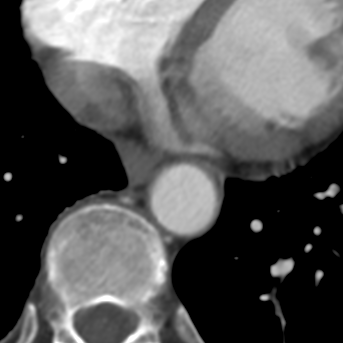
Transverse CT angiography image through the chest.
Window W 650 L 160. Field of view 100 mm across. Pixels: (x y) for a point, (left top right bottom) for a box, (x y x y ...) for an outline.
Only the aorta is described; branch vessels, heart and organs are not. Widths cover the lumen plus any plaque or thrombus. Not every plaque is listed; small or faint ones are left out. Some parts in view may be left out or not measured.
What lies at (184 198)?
Patent lumen of the descending aorta.
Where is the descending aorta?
Outline (184 160 195 160 217 184 219 209 214 219 195 235 172 233 149 210 149 186 155 175 163 167).
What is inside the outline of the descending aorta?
Patent lumen: about 310 HU.
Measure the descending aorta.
Diameter about 21 mm.
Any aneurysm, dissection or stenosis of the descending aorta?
Not aneurysmal, dissected or narrowed.